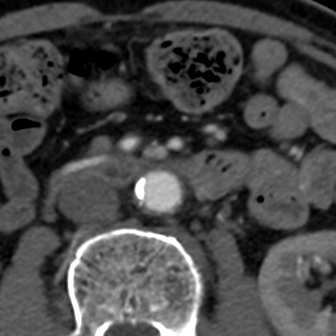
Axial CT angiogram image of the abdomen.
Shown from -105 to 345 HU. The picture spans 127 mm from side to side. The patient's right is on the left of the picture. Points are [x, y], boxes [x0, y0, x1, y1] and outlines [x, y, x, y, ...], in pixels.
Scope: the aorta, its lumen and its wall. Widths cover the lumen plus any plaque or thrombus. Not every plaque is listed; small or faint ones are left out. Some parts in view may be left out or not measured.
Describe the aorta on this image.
Abdominal aorta [136, 171, 181, 216]: single lumen, without aneurysm or stenosis, about 18 mm across. Contrast-filled lumen: [162, 191]. Non-calcified plaque or thrombus: [142, 206], along the right posterior wall, near 60 HU. Calcified plaque: [139, 191], on the right side.